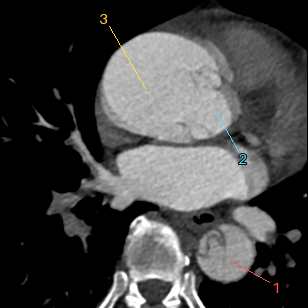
Transverse CT angiography image through the chest.
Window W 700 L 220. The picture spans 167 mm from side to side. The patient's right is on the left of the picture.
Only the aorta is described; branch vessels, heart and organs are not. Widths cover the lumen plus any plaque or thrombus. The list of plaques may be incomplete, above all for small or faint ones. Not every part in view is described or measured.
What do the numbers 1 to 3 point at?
1. False lumen of the descending thoracic aorta.
2. True lumen of the ascending aorta.
3. False lumen of the ascending aorta.
Dissection of the ascending aorta and descending thoracic aorta. Stanford type A dissection, since it involves the ascending aorta.